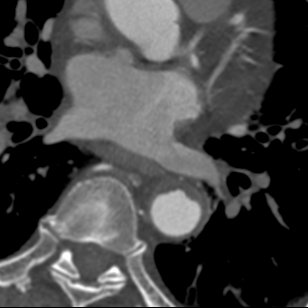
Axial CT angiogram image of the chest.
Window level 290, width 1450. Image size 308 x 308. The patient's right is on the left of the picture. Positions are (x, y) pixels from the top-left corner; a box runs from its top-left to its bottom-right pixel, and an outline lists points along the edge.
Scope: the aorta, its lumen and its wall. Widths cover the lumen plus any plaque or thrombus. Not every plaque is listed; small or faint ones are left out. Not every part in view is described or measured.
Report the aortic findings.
[{"segment": "descending thoracic aorta", "location": "(150, 181)-(201, 236)", "finding": "non-enhancing thickening of the wall", "lumen": "outline (176, 190) (183, 192) (199, 206) (199, 216) (191, 230) (178, 235) (166, 234) (152, 220) (152, 204) (161, 194), 75% of the cross-section, near 610 HU", "wall thickening": "outline (170, 181) (182, 181) (193, 186) (200, 200) (196, 202) (189, 199) (180, 189) (159, 195) (155, 193) (159, 186), along the anterior wall"}]